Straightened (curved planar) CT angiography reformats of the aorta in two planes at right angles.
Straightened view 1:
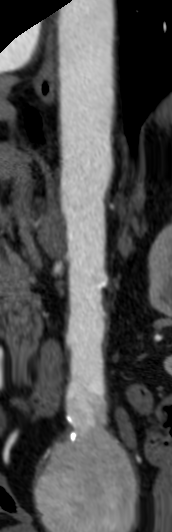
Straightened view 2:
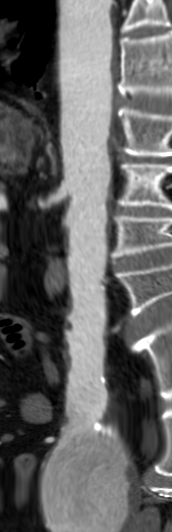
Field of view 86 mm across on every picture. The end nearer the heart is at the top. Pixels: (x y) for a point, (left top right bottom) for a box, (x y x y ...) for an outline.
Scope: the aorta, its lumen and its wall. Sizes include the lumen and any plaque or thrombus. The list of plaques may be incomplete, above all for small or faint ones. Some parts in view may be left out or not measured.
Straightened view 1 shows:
Aorta from the descending thoracic part to the abdominal part (58 0 113 427): no aneurysm, dissection or stenosis, greatest width here about 27 mm. Non-calcified wall material: (68 352); (105 349). Calcified plaque: (69 418).
Abdominal aorta (32 423 140 531): aneurysmal dilatation, greatest width here about 49 mm. Non-calcified wall material: outline (48 456 50 463 45 467 46 471 36 480 35 470 38 464); (63 440); (133 527). Calcified plaque: (73 436).
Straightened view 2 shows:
Aorta from the descending thoracic part to the abdominal part (58 0 116 430): single lumen, without aneurysm or stenosis, greatest width here about 27 mm. Non-calcified wall material: (66 325); (111 141). Calcified plaque: (102 379).
Abdominal aorta (38 414 139 531): aneurysmal dilatation, up to about 47 mm wide on this picture. Non-calcified wall material: (42 468); (131 469). Calcified plaque: (97 426).
Conclusion:
Aneurysm of the abdominal aorta. Calcified and non-calcified wall material.